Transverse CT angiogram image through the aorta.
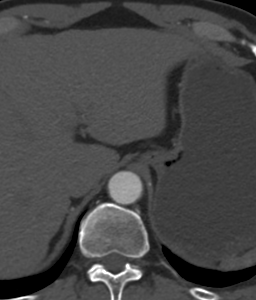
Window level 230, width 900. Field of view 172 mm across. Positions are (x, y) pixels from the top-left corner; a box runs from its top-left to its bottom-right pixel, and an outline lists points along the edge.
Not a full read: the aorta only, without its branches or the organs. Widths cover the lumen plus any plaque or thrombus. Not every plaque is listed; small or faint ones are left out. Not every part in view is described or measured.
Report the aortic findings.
Aorta: (109, 171)-(141, 203)
- finding: single lumen, without aneurysm or stenosis
- size: 22 x 22 mm